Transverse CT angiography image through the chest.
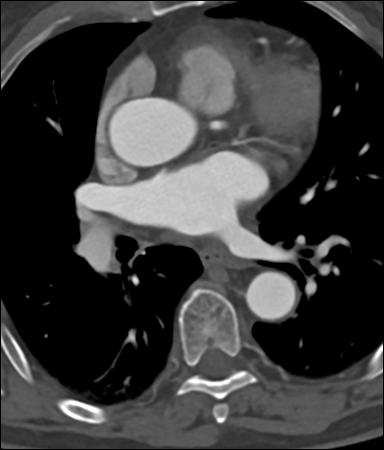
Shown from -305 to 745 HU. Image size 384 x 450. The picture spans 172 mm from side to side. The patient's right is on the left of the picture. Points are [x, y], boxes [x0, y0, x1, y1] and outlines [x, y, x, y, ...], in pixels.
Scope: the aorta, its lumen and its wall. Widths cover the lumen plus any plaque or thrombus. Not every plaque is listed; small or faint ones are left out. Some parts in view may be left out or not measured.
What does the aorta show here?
Ascending aorta: outline [138, 99, 161, 99, 171, 102, 192, 118, 194, 134, 176, 155, 153, 164, 134, 164, 117, 153, 111, 141, 111, 120, 123, 105]
- finding: no aneurysm, dissection or stenosis
- size: about 30 mm wide, cut at a slant
Descending aorta: outline [264, 273, 275, 273, 286, 278, 293, 288, 293, 302, 284, 314, 261, 317, 249, 305, 249, 288, 252, 282]
- finding: no aneurysm, dissection or stenosis
- size: diameter about 20 mm